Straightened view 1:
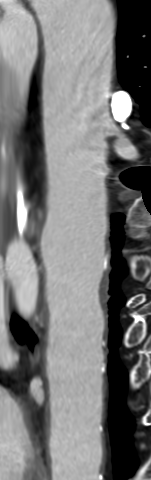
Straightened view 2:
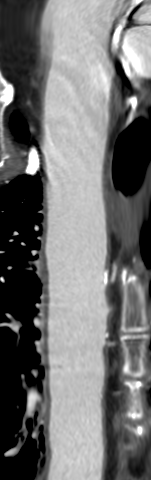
Straightened (curved planar) CT angiography reformats of the aorta in two planes at right angles.
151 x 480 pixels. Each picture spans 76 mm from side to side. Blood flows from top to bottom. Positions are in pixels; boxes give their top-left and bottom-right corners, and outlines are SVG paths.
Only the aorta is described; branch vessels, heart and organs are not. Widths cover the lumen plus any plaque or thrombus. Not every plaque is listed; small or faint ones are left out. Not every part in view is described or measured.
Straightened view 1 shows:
Aorta from the ascending part to the descending thoracic part x1=31 y1=0 x2=115 y2=479: wider than usual in the descending part, up to about 34 mm wide on this picture. Non-calcified plaque or thrombus: (x=101, y=290). Wall calcification: (x=100, y=428); (x=100, y=477); (x=103, y=369); (x=105, y=263).
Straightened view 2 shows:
Aorta from the ascending part to the descending thoracic part x1=38 y1=0 x2=112 y2=479: mild dilatation in the descending part, greatest width here about 33 mm. Non-calcified plaque or thrombus: (x=44, y=269); (x=45, y=238). Wall calcification: (x=105, y=280).
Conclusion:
Mild dilatation of the descending aorta. Atherosclerosis, with calcified plaque and non-calcified plaque or thrombus.